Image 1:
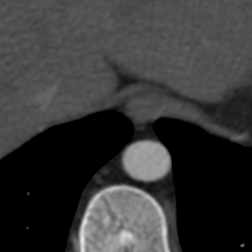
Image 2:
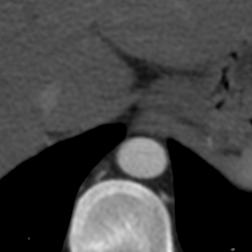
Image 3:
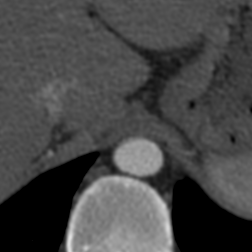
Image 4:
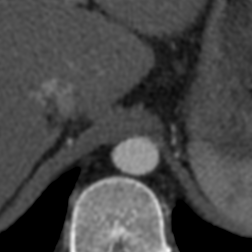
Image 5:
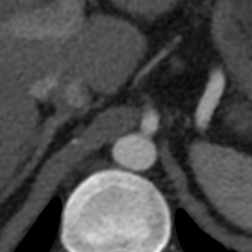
CT angiography of the aorta, axial stack going downward.
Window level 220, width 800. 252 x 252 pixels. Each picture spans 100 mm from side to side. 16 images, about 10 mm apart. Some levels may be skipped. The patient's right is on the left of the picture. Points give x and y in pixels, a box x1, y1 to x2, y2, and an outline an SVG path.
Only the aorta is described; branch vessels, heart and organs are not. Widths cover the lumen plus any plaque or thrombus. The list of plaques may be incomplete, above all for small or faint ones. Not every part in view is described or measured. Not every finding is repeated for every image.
Image 2. Aorta x1=119 y1=140 x2=164 y2=176: normal, about 15 mm wide, cut at a slant.
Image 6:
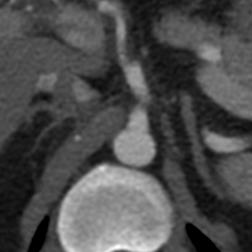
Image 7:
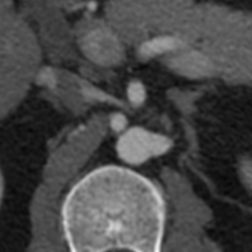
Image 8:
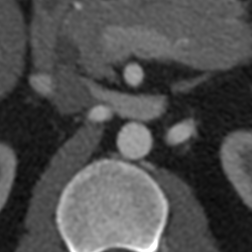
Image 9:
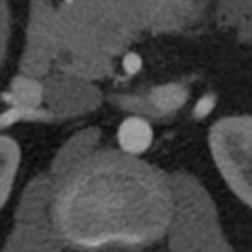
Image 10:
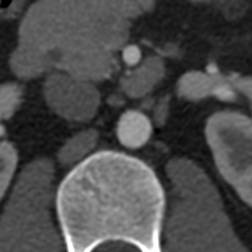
Image 9. Abdominal aorta x1=119 y1=119 x2=149 y2=150: unremarkable, diameter about 13 mm.
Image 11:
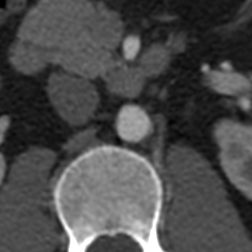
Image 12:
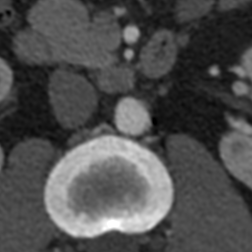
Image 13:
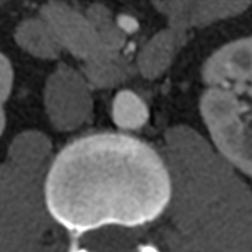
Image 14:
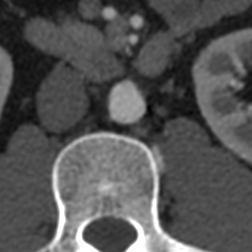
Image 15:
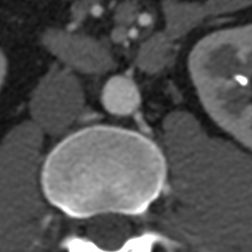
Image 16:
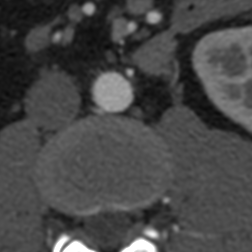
Image 14. Abdominal aorta x1=111 y1=84 x2=144 y2=122: unremarkable, 16 x 14 mm.
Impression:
Normal aorta on these images.